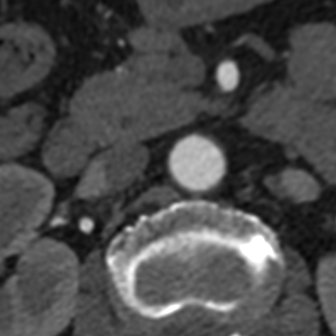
Transverse CT angiography image through the abdomen.
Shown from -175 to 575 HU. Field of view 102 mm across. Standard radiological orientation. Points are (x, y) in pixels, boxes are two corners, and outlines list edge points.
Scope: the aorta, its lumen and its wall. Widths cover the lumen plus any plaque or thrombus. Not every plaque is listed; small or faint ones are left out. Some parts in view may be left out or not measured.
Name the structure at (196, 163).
Patent lumen of the abdominal aorta.
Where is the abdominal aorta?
Outline (187, 137) (210, 141) (224, 159) (224, 172) (208, 188) (187, 188) (170, 169) (172, 150).
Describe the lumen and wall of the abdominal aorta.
Patent lumen: about 360 HU.
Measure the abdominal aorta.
17 x 16 mm.
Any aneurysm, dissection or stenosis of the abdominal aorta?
Not aneurysmal, dissected or narrowed.